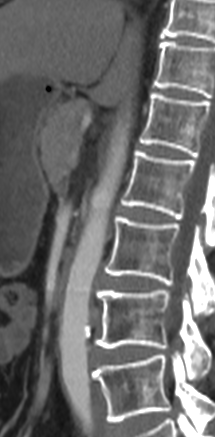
Sagittal CT angiography reformat of the abdominal aorta.
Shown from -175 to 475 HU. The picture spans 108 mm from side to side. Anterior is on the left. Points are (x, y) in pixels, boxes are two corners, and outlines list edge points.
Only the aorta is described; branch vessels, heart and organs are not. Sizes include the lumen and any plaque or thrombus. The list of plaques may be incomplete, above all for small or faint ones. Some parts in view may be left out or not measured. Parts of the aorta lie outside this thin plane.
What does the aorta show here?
Abdominal aorta: outline (115, 142) (123, 142) (123, 159) (107, 208) (100, 257) (88, 290) (86, 327) (90, 330) (85, 350) (89, 403) (79, 414) (74, 405) (67, 402) (62, 390) (60, 329) (71, 266) (89, 221) (91, 200) (107, 173)
- finding: not aneurysmal, dissected or narrowed
- size: cut off-center by this plane
- non-calcified wall material: (64, 389)
- wall calcification: (88, 334)